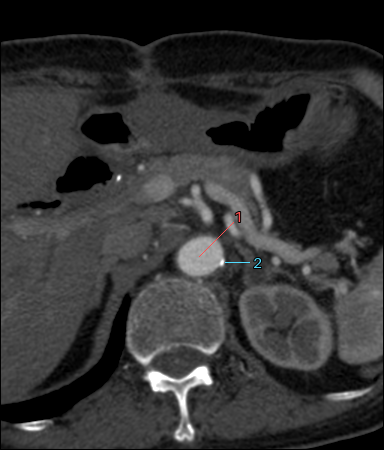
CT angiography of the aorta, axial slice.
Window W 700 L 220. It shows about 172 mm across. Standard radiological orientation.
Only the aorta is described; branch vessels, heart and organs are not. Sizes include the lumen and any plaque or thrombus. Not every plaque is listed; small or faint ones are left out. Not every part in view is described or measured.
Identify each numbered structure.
1. Lumen of the aorta.
2. Calcified plaque in the aorta.
No aneurysm, dissection or stenosis here. Atherosclerosis, with aortic wall calcification.